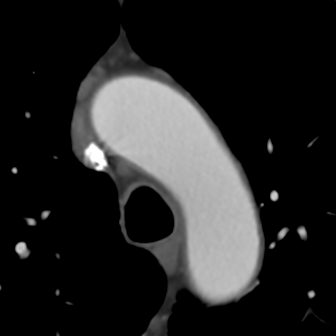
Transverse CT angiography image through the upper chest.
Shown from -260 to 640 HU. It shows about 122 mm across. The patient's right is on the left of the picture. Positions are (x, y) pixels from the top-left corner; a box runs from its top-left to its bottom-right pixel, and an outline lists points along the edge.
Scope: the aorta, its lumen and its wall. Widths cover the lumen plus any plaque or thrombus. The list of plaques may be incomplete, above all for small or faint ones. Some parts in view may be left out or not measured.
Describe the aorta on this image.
Aortic arch: outline (127, 76) (153, 80) (179, 93) (201, 115) (236, 169) (249, 197) (256, 224) (256, 263) (249, 280) (234, 295) (211, 298) (198, 289) (189, 267) (187, 217) (180, 198) (153, 173) (116, 153) (93, 125) (91, 109) (97, 93) (112, 80)
- finding: normal
- size: seen along its length, about 30 mm in width
- contrast-filled lumen: about 390 HU